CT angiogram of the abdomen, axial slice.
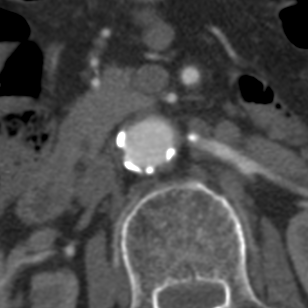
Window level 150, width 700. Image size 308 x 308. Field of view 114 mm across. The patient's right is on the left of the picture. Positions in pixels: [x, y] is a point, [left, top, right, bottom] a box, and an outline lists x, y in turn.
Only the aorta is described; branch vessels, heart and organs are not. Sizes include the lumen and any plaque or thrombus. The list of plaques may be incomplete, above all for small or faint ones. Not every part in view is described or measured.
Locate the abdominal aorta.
[116, 115, 173, 170].
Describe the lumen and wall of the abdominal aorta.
Lumen: outline [150, 119, 163, 122, 171, 130, 173, 141, 169, 141, 162, 150, 160, 163, 138, 166, 129, 154, 127, 133, 136, 124], about 260 HU. Non-calcified wall material: [121, 154], on the right side; [133, 122], on the anterior side; [160, 167], on the left posterior side. Wall calcification: [120, 138], on the right side; [128, 165], along the right posterior wall; [149, 170], on the posterior side; [170, 152], along the left wall.
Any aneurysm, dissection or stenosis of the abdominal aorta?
Single lumen, without aneurysm or stenosis.
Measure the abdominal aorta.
Measuring 22 by 21 mm.